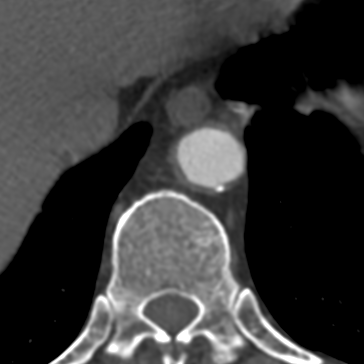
Transverse CT angiogram image through the aorta.
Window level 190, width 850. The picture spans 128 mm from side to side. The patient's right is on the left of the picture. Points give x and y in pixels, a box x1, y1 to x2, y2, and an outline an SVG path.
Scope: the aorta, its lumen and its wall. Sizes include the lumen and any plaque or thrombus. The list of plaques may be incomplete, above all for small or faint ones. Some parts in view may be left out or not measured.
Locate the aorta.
x1=170 y1=128 x2=244 y2=190.
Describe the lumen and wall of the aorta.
Contrast-filled lumen: about 370 HU. Calcified plaque: (x=220, y=188), along the left posterior wall.
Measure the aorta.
Measuring 26 by 21 mm.
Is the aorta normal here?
Single lumen, without aneurysm or stenosis.